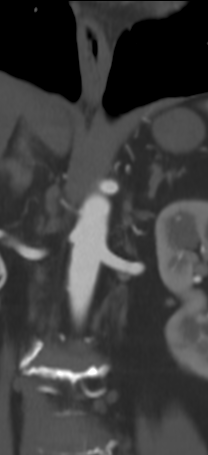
CT angiography of the abdomen, coronal view.
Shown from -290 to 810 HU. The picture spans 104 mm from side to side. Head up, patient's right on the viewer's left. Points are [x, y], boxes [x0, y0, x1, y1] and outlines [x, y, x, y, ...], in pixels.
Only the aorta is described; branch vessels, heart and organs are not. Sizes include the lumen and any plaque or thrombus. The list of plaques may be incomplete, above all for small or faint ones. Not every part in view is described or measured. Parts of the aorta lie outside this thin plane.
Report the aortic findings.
Abdominal aorta outline [98, 185, 103, 185, 105, 197, 110, 205, 107, 216, 106, 249, 99, 263, 86, 313, 83, 319, 75, 319, 67, 289, 72, 251, 71, 235, 85, 198, 91, 192, 95, 192]: single lumen, without aneurysm or stenosis, greatest width here about 18 mm.